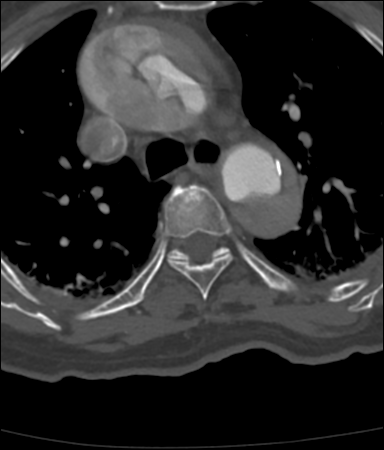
CT angiogram of the chest, axial slice.
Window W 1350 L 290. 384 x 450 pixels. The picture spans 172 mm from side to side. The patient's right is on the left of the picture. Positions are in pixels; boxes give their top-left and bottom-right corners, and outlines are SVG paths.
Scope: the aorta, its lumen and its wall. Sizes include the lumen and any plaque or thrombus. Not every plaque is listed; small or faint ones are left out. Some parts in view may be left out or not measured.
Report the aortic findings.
Ascending aorta x1=80 y1=26 x2=206 y2=131: dissection, with two lumens, short axis about 44 mm (oblique cut). True lumen: outline M150 50L162 51L165 57L186 75V78L180 79L182 81L201 85L206 105L199 114L188 113L183 108L179 95H170L165 98V102H157L151 97L153 92H147V80L137 66L138 61L146 57Z, on the left side. False lumen: (x=120, y=89), nearly circumferential, about 260 HU.
Descending aorta x1=221 y1=143 x2=299 y2=236: dissection, short axis about 32 mm (oblique cut). True lumen: outline M241 143L259 146L275 159L279 175V191L275 195V200L262 201L260 197L259 200L249 203L232 201L225 195L221 173L222 155Z, along the right anterior wall, near 530 HU. False lumen: outline M281 158L287 161L296 177L299 210L293 224L287 230L273 236H261L248 230L236 218L230 203H248L252 206L253 202H258L271 206L281 190L284 169Z, along the left posterior wall, about 140 HU. Calcified plaque: (x=278, y=167), along the left anterior wall.
The ascending aorta is involved: Stanford type A.